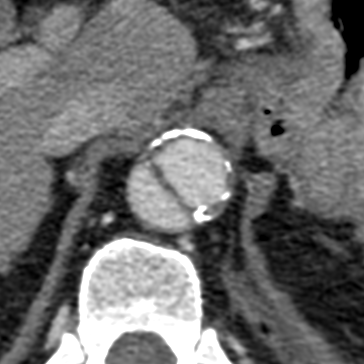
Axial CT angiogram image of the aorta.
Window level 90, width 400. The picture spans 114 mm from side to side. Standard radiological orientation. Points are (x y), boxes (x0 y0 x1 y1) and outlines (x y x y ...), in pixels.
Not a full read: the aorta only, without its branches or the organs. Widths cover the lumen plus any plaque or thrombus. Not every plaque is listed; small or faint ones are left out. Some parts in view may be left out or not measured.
FINDINGS
Aorta outline (176 126 202 130 211 137 228 162 228 195 213 207 204 221 187 227 153 225 133 207 129 181 146 156 148 143): dissection, with two lumens, about 31 mm across. True lumen: outline (138 166 147 168 173 197 189 220 187 227 153 225 133 207 129 181), on the right posterior side. False lumen: (193 170), on the left anterior side, near 190 HU. Wall calcification: (196 134), along the anterior wall; (198 215), on the left posterior side; (225 196), on the left side.
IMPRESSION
Dissection of the aorta. Aortic wall calcification.